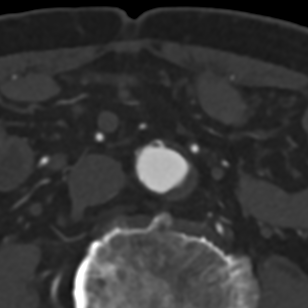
CT angiogram of the abdomen, axial slice.
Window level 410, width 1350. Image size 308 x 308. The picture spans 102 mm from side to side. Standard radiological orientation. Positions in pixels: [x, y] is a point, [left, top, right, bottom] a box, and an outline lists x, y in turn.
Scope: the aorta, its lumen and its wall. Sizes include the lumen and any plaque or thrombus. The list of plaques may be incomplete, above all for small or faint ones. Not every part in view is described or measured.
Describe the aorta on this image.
Abdominal aorta [133, 141, 192, 199]: no aneurysm, dissection or stenosis, about 16 mm wide, cut at a slant. Contrast-filled lumen: [161, 169]. Non-calcified wall material: outline [187, 173, 192, 174, 190, 189, 178, 199, 163, 199, 162, 194, 175, 188], along the left posterior wall.